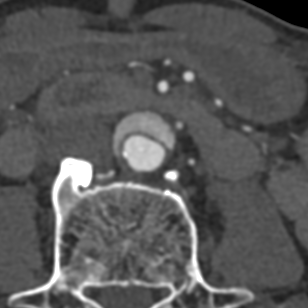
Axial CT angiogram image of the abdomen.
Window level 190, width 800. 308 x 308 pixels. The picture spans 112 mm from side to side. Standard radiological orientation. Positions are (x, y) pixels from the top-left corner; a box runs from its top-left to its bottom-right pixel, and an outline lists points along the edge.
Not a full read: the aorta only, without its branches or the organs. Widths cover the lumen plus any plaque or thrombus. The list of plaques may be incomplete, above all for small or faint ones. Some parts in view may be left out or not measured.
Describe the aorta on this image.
Abdominal aorta: outline (132, 115) (156, 116) (172, 134) (172, 144) (162, 162) (151, 171) (136, 171) (115, 150) (117, 126)
- finding: dissection
- size: 21 x 20 mm
- true lumen: outline (131, 135) (142, 135) (164, 148) (162, 162) (157, 167) (151, 171) (137, 171) (121, 154) (123, 143), along the posterior wall, about 400 HU
- false lumen: (151, 124), on the anterior side, near 260 HU